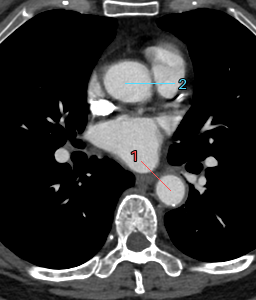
Transverse CT angiogram image through the chest.
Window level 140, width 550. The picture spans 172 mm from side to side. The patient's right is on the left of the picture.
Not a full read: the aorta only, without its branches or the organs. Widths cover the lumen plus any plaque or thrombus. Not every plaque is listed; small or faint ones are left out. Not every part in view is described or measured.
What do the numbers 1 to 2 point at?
1. Lumen of the descending aorta.
2. Lumen of the proximal ascending aorta.
No aneurysm, dissection or stenosis here. Atherosclerosis, with calcified plaque and non-calcified plaque or thrombus.